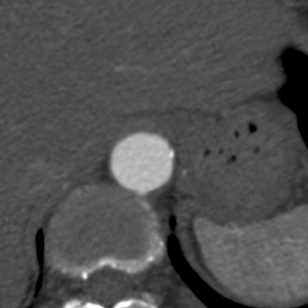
CT angiography of the aorta, axial slice.
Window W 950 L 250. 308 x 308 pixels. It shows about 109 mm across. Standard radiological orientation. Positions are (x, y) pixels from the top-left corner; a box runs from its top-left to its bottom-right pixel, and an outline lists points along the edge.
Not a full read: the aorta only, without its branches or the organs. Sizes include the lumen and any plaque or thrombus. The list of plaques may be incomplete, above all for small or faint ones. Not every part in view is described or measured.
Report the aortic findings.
Aorta (109, 129)-(178, 196): no aneurysm, dissection or stenosis, 25 x 24 mm. Contrast-filled lumen: outline (134, 134) (149, 134) (164, 140) (166, 154) (163, 158) (171, 162) (166, 181) (145, 192) (124, 186) (112, 171) (114, 148). Non-calcified plaque or thrombus: outline (170, 176) (174, 180) (166, 190) (156, 196) (147, 195) (147, 191) (166, 182), on the left posterior side; (174, 167), on the left side.